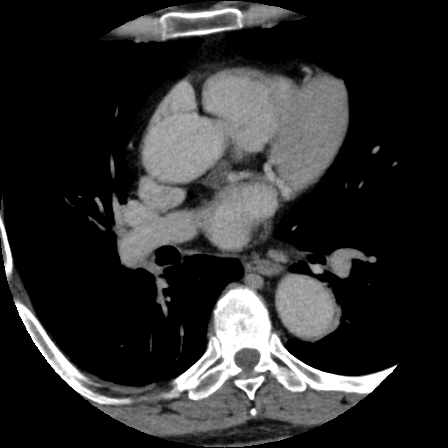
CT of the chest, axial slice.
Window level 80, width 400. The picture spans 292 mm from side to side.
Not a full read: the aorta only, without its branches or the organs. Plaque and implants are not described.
Aortic parts shown: ascending aorta and descending thoracic aorta.
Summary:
Contrast-enhanced, venous phase. The aortic blood measures about 130 HU. No aneurysm or dissection.